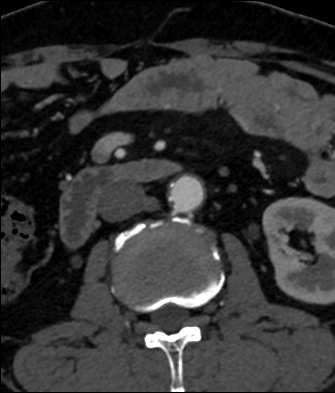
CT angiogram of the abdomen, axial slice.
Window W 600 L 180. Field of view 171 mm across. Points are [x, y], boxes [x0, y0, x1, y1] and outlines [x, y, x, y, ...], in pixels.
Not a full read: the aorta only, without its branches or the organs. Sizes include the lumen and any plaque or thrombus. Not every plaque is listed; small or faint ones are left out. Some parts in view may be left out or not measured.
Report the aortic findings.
[{"segment": "abdominal aorta", "location": "[168, 173, 206, 210]", "finding": "not aneurysmal, dissected or narrowed", "size": "20 x 19 mm", "lumen": "outline [182, 177, 194, 178, 202, 190, 201, 200, 189, 210, 176, 206, 172, 195, 172, 187], about 260 HU"}]